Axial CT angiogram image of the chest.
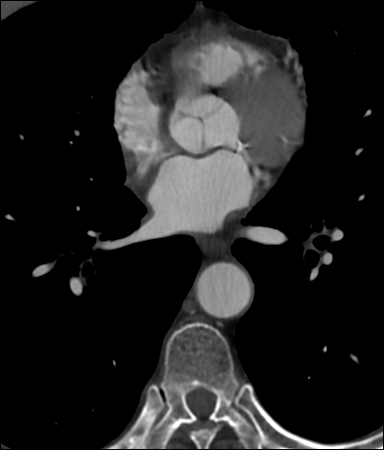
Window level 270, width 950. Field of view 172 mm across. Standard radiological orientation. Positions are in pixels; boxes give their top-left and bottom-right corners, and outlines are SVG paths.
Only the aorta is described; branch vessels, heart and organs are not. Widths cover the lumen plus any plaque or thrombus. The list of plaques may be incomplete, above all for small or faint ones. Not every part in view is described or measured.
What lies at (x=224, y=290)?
Patent lumen of the descending aorta.
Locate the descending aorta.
x1=200 y1=264 x2=249 y2=315.
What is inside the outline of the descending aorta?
Patent lumen: about 340 HU.
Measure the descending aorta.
24 x 22 mm.
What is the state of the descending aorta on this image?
Unremarkable.